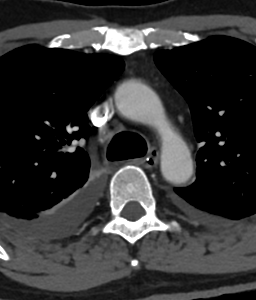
CT angiography of the upper chest, axial slice.
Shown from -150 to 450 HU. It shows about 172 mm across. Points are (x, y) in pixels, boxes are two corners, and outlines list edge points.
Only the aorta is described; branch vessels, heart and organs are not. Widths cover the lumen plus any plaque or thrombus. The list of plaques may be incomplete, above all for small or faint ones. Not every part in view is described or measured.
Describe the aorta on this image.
Aortic arch: outline (128, 81) (135, 81) (145, 85) (157, 96) (166, 121) (187, 147) (191, 159) (192, 172) (185, 181) (173, 182) (164, 176) (161, 169) (162, 138) (158, 129) (147, 122) (127, 117) (118, 109) (115, 94) (117, 89)
- finding: unremarkable
- size: cut lengthwise, about 24 mm wide